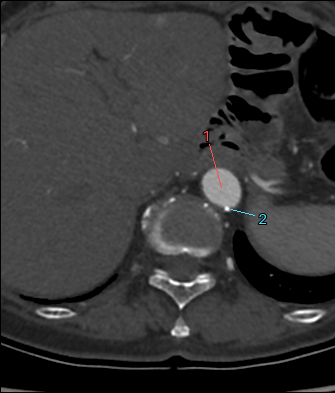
Axial CT angiogram image of the aorta.
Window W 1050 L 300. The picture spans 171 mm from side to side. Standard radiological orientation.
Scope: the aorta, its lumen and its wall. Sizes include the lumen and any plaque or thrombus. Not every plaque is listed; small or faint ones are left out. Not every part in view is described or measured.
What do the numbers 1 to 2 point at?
1. Patent lumen of the aorta.
2. Wall calcification in the aorta.
No aneurysm, dissection or stenosis here. Atherosclerosis, with aortic wall calcification.